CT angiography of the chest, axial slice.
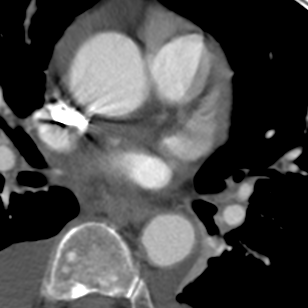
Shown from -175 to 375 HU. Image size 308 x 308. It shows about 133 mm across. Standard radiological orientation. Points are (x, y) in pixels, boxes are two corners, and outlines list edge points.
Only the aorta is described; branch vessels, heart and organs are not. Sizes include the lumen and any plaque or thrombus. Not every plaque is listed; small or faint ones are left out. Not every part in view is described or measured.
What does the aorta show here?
Proximal ascending aorta: outline (100, 33) (119, 33) (125, 36) (147, 60) (148, 93) (136, 108) (119, 116) (108, 116) (89, 110) (73, 95) (69, 85) (70, 66) (78, 50) (86, 41)
- finding: borderline in width, below aneurysm size; no dissection or stenosis
- size: about 35 mm across
- lumen: about 250 HU
Descending aorta: outline (167, 214) (177, 214) (192, 226) (193, 243) (189, 252) (178, 263) (172, 266) (156, 266) (143, 257) (140, 235) (154, 218)
- finding: no aneurysm, dissection or stenosis
- size: 25 x 22 mm
- lumen: near 210 HU